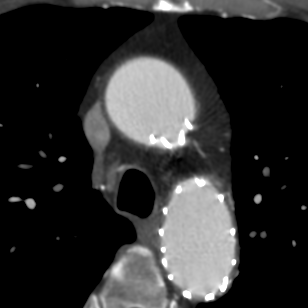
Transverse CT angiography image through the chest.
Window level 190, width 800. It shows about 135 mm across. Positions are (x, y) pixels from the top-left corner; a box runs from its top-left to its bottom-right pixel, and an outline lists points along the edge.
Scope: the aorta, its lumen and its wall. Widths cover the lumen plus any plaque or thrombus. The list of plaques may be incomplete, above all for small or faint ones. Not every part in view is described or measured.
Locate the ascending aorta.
(106, 58)-(193, 147).
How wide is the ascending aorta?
About 38 mm across.
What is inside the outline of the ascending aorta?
Patent lumen: about 390 HU.
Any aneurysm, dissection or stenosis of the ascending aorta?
Borderline in width, below aneurysm size; no dissection or stenosis.
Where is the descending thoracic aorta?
(164, 183)-(232, 292).
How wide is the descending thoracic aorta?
About 30 mm wide, cut at a slant.
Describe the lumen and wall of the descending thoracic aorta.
Patent lumen: about 380 HU. Bright stent struts ring the lumen.
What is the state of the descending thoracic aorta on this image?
Single lumen, without aneurysm or stenosis.